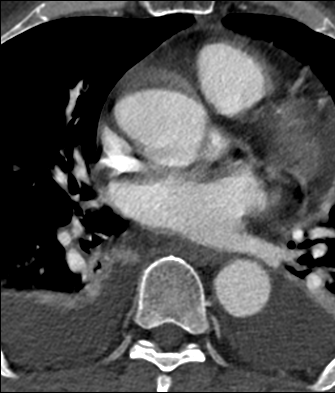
CT angiography of the chest, axial slice.
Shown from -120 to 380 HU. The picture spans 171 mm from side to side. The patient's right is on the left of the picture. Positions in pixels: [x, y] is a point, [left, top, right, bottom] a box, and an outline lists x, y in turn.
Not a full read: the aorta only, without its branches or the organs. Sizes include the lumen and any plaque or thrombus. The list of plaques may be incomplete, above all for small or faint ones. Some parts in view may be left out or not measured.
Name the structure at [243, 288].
Contrast-filled lumen of the descending thoracic aorta.
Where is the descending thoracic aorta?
[212, 259, 270, 316].
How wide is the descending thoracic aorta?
30 x 30 mm.
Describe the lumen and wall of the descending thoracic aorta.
Contrast-filled lumen: about 230 HU.
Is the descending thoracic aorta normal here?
Not aneurysmal, dissected or narrowed.